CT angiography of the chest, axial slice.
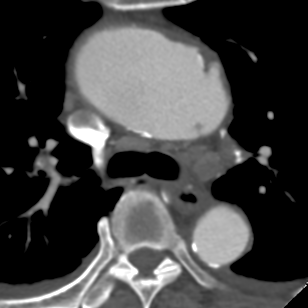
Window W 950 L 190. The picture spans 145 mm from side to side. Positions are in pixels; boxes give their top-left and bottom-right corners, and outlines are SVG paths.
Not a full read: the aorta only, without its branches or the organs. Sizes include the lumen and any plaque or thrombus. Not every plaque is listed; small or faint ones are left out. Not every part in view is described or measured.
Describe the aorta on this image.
Ascending aorta x1=76 y1=28 x2=226 y2=139: aneurysmal dilatation, about 51 mm wide, cut at a slant. Non-calcified plaque or thrombus: (x=186, y=40), on the left anterior side, about 40 HU. Wall calcification: (x=146, y=134), on the posterior side.
Descending thoracic aorta x1=191 y1=207 x2=247 y2=267: single lumen, without aneurysm or stenosis, diameter about 26 mm. Wall calcification: (x=194, y=247), along the right wall; (x=215, y=265), along the posterior wall.